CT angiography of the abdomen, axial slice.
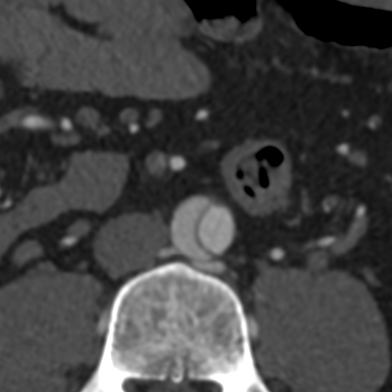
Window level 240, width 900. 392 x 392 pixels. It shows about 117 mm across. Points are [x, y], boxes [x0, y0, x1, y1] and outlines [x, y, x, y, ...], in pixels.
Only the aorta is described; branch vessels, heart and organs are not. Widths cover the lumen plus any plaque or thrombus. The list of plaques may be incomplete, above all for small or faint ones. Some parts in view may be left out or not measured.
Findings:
Abdominal aorta outline [192, 198, 206, 198, 229, 212, 231, 240, 220, 253, 188, 256, 174, 246, 172, 223, 176, 212]: dissection, 18 x 18 mm. True lumen: outline [209, 204, 224, 207, 231, 217, 231, 239, 219, 253, 206, 249, 199, 237, 199, 223], on the left side. False lumen: [184, 227], along the right wall, about 270 HU.
Impression:
Dissection of the abdominal aorta.